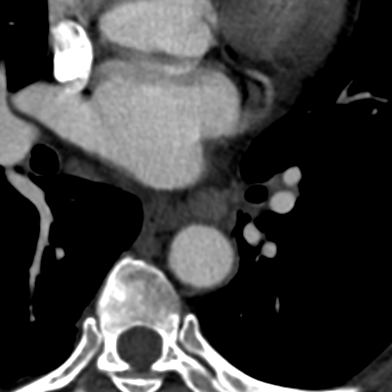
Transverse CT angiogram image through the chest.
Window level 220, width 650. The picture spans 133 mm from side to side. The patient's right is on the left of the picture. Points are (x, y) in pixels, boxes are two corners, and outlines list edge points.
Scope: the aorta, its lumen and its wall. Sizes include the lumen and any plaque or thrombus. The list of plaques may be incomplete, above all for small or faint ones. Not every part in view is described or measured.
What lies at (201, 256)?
Lumen of the descending thoracic aorta.
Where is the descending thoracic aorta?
(170, 227)-(232, 285).
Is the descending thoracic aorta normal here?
Not aneurysmal, dissected or narrowed.
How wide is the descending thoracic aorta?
21 x 20 mm.
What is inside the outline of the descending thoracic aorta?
Lumen: near 320 HU.